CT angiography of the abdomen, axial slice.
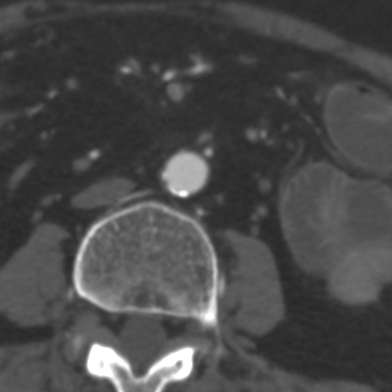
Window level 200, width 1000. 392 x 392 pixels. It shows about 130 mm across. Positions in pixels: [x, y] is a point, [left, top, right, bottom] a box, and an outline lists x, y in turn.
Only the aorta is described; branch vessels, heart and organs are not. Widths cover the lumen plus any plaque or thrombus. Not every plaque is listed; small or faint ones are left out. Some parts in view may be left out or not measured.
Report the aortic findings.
Abdominal aorta [166, 154, 205, 195]: no aneurysm, dissection or stenosis, diameter about 14 mm. Wall calcification: [183, 193], along the posterior wall.